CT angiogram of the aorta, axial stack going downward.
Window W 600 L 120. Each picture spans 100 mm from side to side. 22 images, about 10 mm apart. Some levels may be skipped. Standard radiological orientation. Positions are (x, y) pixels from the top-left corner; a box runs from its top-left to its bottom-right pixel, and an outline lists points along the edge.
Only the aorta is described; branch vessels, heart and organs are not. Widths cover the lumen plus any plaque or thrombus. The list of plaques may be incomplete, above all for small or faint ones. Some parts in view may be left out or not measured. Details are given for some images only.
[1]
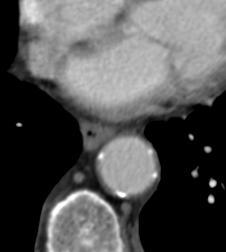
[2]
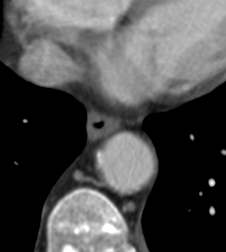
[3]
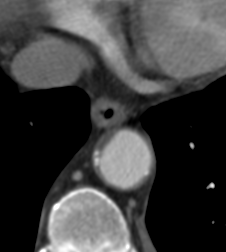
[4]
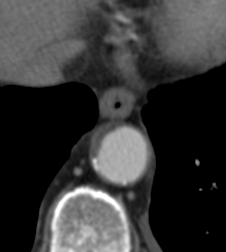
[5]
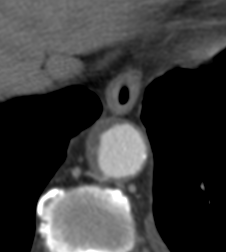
Image 5. Aorta outline (107, 120) (130, 123) (144, 140) (145, 158) (133, 175) (105, 178) (87, 161) (87, 137) (99, 123): no aneurysm, dissection or stenosis, diameter about 27 mm. Lumen: (122, 151). Non-calcified plaque or thrombus: (93, 144), along the right wall.
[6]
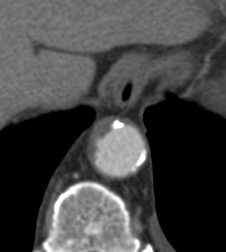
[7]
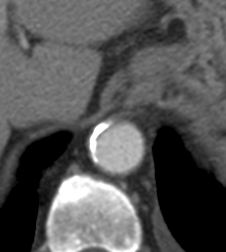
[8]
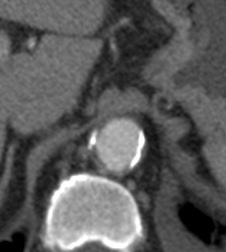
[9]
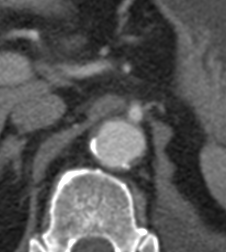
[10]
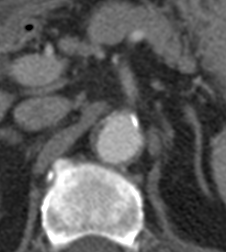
Image 7. Aorta outline (117, 123) (131, 124) (142, 138) (141, 159) (125, 172) (110, 172) (93, 163) (90, 158) (89, 138) (93, 128) (97, 124): no aneurysm, dissection or stenosis, measuring 25 by 22 mm. Calcified plaque: (98, 129), on the right anterior side.
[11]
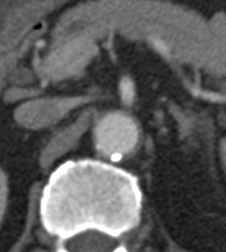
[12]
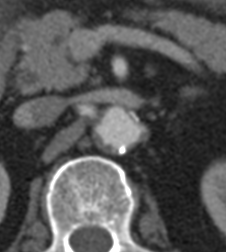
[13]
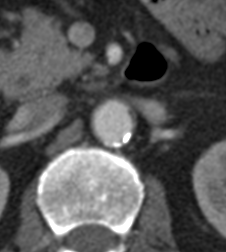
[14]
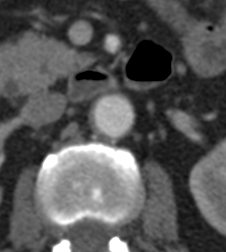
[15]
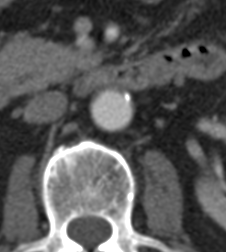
Image 14. Abdominal aorta outline (105, 96) (119, 96) (131, 106) (131, 124) (120, 136) (105, 134) (95, 125) (96, 104): single lumen, without aneurysm or stenosis, about 18 mm across.
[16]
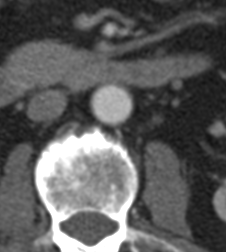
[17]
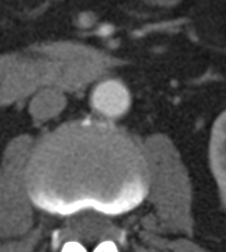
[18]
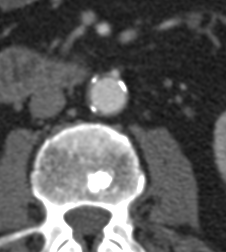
Image 17. Abdominal aorta outline (107, 81) (119, 82) (128, 94) (127, 107) (116, 116) (105, 116) (92, 104) (96, 87): no aneurysm, dissection or stenosis, measuring 16 by 16 mm.
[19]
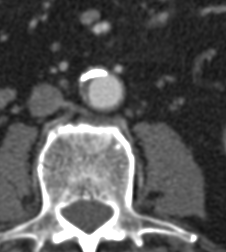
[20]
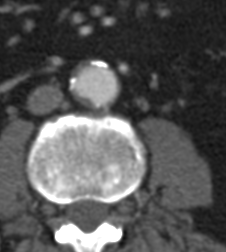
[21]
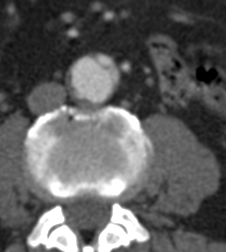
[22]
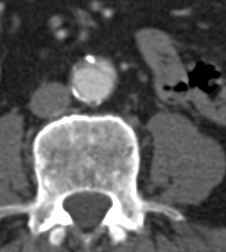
Image 22. Abdominal aorta outline (86, 55) (106, 61) (113, 70) (112, 87) (99, 101) (80, 101) (72, 93) (72, 67): not aneurysmal, dissected or narrowed, diameter about 20 mm. Lumen: (95, 82). Non-calcified plaque or thrombus: (82, 63), on the right anterior side. Calcified plaque: (76, 94), on the right posterior side; (90, 59), on the anterior side.
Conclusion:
No aneurysm, dissection or stenosis on these images. Atherosclerosis, with calcified plaque and non-calcified plaque or thrombus.